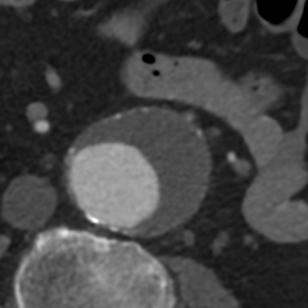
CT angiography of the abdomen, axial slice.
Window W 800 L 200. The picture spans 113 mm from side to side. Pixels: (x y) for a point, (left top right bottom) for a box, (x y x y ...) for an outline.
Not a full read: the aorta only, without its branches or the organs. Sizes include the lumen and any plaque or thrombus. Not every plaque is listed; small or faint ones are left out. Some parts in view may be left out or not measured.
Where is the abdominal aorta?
(65 108 208 233).
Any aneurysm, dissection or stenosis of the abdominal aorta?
Aneurysmal dilatation.
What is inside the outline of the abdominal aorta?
Lumen: (114 183), on the right posterior side, about 290 HU. Non-calcified plaque or thrombus: (68 163), on the right side; outline (133 108 162 108 182 117 199 134 208 154 208 184 201 202 175 228 160 233 126 230 145 218 158 200 154 170 135 147 103 142 75 150 74 143 93 126 110 118 118 123), along the left anterior wall. Calcified plaque: (95 220), along the right posterior wall.
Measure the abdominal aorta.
Short axis about 46 mm (oblique cut).